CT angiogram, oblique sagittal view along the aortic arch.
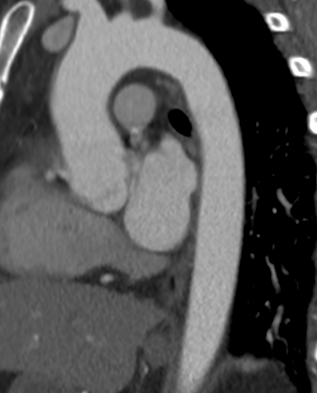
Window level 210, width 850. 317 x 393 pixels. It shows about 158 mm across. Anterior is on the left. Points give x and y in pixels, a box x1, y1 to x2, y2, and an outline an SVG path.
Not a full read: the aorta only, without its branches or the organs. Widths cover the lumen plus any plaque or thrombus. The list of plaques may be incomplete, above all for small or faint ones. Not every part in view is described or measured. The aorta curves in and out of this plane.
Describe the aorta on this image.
Aorta from the ascending part to the descending thoracic part outline M95 4L107 19L125 11L135 21L149 19L158 6L163 26L207 51L237 124L242 215L235 277L221 339L193 392L179 390V372L196 260L202 141L180 81L138 65L120 76L105 104L128 161L124 180L71 179L51 97L80 14Z: not aneurysmal, dissected or narrowed, up to about 31 mm wide on this picture.